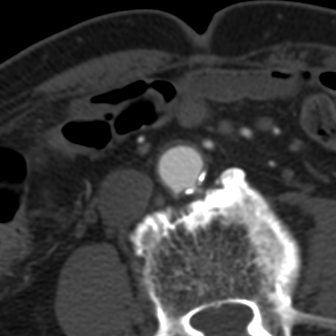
Axial CT angiogram image of the abdomen.
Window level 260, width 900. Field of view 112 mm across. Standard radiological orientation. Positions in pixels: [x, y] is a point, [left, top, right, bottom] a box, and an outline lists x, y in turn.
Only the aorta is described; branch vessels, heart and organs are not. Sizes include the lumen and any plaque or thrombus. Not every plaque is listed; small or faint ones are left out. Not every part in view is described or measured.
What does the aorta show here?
Abdominal aorta: [152, 141, 205, 194]
- finding: not aneurysmal, dissected or narrowed
- size: about 18 mm across
- lumen: outline [173, 147, 180, 147, 182, 151, 185, 147, 193, 147, 201, 157, 195, 185, 177, 192, 158, 172, 160, 158], near 400 HU
- wall calcification: [189, 191], along the left posterior wall; [201, 177], on the left side